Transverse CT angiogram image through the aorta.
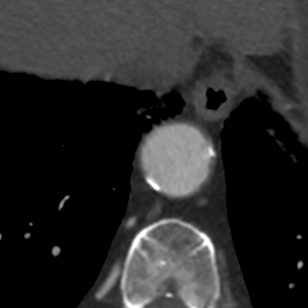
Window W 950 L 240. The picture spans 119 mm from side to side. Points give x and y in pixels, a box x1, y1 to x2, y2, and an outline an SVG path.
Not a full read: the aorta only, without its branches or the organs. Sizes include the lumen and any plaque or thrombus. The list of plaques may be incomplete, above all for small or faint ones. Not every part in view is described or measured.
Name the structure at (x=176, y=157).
Patent lumen of the aorta.
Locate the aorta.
x1=141 y1=124 x2=212 y2=195.
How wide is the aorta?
Diameter about 27 mm.
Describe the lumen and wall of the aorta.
Patent lumen: near 340 HU. Wall calcification: (x=155, y=186), on the right posterior side.
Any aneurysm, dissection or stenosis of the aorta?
Not aneurysmal, dissected or narrowed.